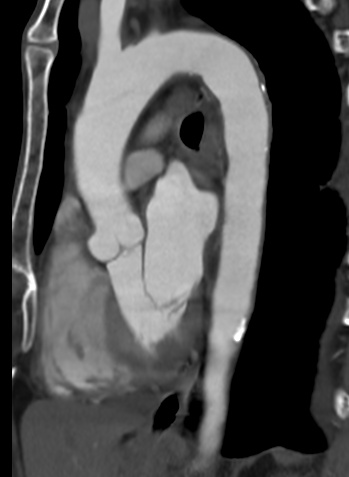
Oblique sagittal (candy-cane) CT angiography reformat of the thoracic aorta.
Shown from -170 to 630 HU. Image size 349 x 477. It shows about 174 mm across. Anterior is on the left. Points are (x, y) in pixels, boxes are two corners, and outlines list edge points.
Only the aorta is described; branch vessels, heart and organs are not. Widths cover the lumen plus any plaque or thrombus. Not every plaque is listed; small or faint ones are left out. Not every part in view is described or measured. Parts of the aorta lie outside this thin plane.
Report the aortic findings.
Aorta from the ascending part to the descending thoracic part (74, 30)-(267, 451): single lumen, without aneurysm or stenosis, up to about 30 mm wide on this picture. Wall calcification: (237, 338); (263, 88).